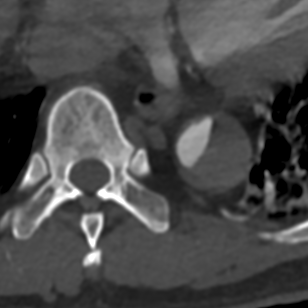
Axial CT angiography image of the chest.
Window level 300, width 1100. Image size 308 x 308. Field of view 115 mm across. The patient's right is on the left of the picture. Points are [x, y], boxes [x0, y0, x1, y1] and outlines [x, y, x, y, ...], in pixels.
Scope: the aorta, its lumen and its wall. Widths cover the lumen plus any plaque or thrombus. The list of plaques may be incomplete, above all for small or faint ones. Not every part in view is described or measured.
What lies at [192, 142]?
True lumen of the descending aorta.
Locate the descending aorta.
[177, 118, 254, 193].
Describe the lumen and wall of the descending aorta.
True lumen: [192, 142], on the right anterior side, near 430 HU. False lumen: outline [215, 120, 235, 123, 250, 138, 254, 147, 252, 171, 235, 189, 226, 193, 203, 191, 185, 175, 206, 146], near 80 HU.
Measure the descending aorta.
Measuring 30 by 27 mm.
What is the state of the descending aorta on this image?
Dissection, with two lumens.